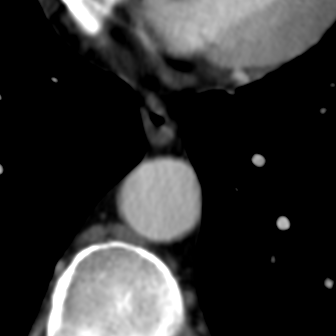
CT angiography of the chest, axial slice.
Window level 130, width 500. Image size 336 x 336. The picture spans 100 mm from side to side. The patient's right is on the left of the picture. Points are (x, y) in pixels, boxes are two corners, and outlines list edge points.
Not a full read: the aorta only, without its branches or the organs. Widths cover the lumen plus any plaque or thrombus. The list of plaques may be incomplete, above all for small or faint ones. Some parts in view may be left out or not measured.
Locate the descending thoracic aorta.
(123, 161)-(196, 238).
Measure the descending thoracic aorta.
24 x 22 mm.
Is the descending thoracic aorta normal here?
Not aneurysmal, dissected or narrowed.
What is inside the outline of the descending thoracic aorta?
Lumen: near 220 HU.